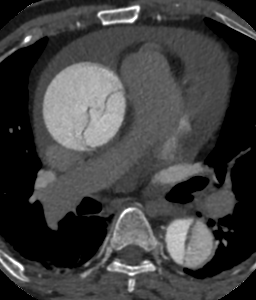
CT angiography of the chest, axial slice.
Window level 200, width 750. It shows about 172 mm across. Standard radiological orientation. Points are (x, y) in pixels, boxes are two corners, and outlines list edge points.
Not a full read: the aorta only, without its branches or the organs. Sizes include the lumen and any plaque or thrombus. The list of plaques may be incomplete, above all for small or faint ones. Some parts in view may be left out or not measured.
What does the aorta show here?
Ascending aorta (43, 63)-(124, 150): aneurysm with dissection, diameter about 57 mm. True lumen: outline (120, 90) (123, 92) (124, 112) (116, 132) (105, 143) (94, 147) (87, 145) (85, 149) (82, 141) (84, 131) (82, 127) (86, 116) (94, 106) (103, 100) (105, 103) (110, 96), along the left posterior wall, about 350 HU. False lumen: outline (79, 63) (96, 64) (108, 69) (117, 77) (122, 86) (122, 88) (108, 97) (107, 96) (91, 108) (87, 107) (87, 114) (81, 127) (83, 150) (67, 148) (58, 142) (48, 130) (43, 115) (44, 96) (52, 80) (67, 67), on the right anterior side, near 330 HU.
Descending thoracic aorta (165, 219)-(212, 266): dissection, with two lumens, diameter about 32 mm. True lumen: outline (177, 219) (192, 219) (184, 241) (184, 248) (187, 249) (187, 251) (178, 262) (170, 255) (165, 239) (167, 227), along the right wall. False lumen: (202, 239), along the left wall, near 270 HU.
Stanford type A dissection, since it involves the ascending aorta.